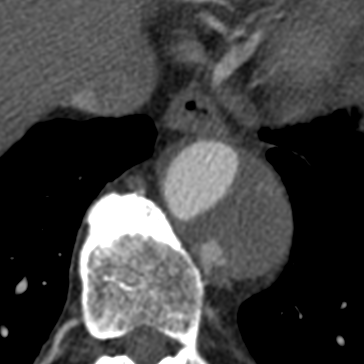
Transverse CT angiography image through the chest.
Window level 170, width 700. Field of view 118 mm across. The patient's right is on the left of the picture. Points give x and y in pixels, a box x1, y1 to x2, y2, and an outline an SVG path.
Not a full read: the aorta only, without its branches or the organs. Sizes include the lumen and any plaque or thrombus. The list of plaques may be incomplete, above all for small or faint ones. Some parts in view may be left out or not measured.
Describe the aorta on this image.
Descending thoracic aorta outline M198 140L222 142L256 154L280 182L288 202L290 246L271 269L263 273H238L207 263L200 248L182 234L163 203L159 195V169L163 161L178 146Z: dissection, short axis about 35 mm (oblique cut). True lumen: (x=199, y=177), on the right anterior side, about 290 HU. False lumen: outline M211 241L218 246L220 254L215 261L207 263L202 258V246Z, on the posterior side, about 200 HU. Non-calcified wall material: outline M238 149L248 150L267 163L288 202L290 246L282 260L263 273L224 269L225 260L220 258L221 250L213 240L198 246L177 227L178 221H192L213 208L231 190L239 164Z, on the left posterior side.